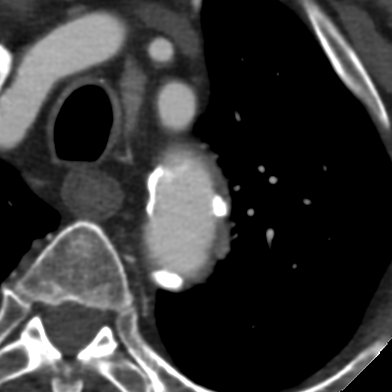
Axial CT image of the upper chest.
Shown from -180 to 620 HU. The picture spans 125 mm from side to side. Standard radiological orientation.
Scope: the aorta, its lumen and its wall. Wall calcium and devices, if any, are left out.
Aortic parts shown: aortic arch.
Contrast-enhanced, arterial phase. Attenuation in the aorta is near 340 HU.